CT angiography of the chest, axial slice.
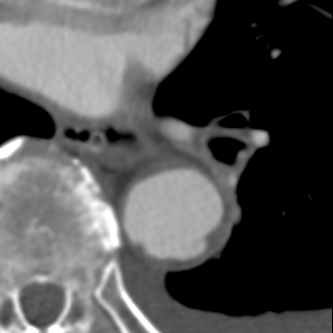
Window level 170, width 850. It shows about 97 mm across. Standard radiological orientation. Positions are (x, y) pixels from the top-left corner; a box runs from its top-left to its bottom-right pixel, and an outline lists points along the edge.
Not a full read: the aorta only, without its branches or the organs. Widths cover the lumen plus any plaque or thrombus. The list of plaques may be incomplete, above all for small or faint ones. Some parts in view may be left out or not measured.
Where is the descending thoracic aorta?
Outline (165, 162) (193, 162) (210, 169) (224, 183) (231, 200) (231, 227) (224, 243) (210, 257) (194, 264) (158, 262) (121, 231) (121, 215) (130, 188) (149, 169).
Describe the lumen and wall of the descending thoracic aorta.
Patent lumen: (172, 213). Non-calcified plaque or thrombus: (217, 238), along the left wall, near 50 HU.
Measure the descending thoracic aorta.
Measuring 32 by 30 mm.
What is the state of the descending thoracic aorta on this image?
Wider than usual; no dissection or stenosis.